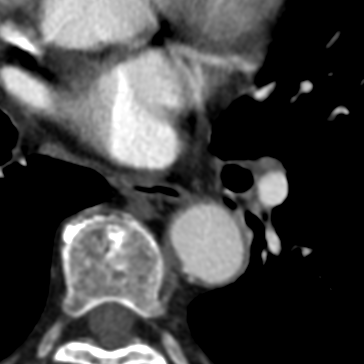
CT angiogram of the chest, axial slice.
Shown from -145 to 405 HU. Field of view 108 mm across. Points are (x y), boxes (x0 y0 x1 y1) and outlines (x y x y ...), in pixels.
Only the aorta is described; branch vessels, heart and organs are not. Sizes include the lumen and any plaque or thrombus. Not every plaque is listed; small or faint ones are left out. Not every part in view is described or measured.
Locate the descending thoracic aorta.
Outline (196 204 220 206 235 221 241 236 239 268 229 278 211 285 191 285 175 271 168 255 175 218).
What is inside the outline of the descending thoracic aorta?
Patent lumen: about 250 HU. Non-calcified plaque or thrombus: (176 263), on the right posterior side, about 30 HU.
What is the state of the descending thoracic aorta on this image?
No aneurysm, dissection or stenosis.
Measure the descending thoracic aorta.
25 x 22 mm.